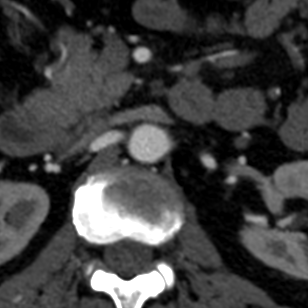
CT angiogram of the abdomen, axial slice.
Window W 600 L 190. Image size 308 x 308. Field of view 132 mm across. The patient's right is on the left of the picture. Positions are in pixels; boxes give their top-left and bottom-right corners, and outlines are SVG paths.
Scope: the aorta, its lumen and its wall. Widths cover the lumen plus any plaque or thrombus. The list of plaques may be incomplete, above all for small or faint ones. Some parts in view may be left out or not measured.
Aorta:
Abdominal aorta x1=130 y1=125 x2=168 y2=161: normal, measuring 17 by 16 mm.
IMPRESSION
Normal aorta here.